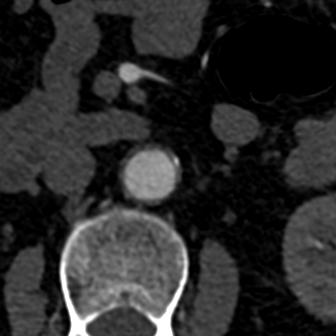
CT angiogram of the abdomen, axial slice.
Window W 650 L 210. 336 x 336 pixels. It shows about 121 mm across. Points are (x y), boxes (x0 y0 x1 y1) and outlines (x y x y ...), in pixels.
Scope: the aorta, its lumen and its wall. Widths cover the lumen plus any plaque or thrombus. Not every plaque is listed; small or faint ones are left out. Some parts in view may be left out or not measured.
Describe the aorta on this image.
Abdominal aorta outline (144 144 170 151 178 159 178 176 161 197 136 197 125 182 125 159 134 148): not aneurysmal, dissected or narrowed, measuring 20 by 20 mm. Patent lumen: (150 175), about 260 HU. Non-calcified wall material: outline (144 144 151 144 153 148 143 149 130 161 126 159 134 148), on the right anterior side, near 30 HU.